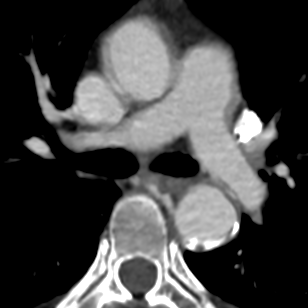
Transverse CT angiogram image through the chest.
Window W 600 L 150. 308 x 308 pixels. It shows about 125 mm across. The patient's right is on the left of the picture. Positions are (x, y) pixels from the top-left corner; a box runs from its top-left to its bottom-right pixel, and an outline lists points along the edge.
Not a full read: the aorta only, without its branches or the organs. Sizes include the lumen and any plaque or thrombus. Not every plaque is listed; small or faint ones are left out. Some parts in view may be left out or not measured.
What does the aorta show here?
[{"segment": "ascending aorta", "location": "outline (130, 22) (150, 24) (165, 45) (170, 63) (170, 78) (158, 97) (135, 98) (117, 85) (113, 34)", "finding": "no aneurysm, dissection or stenosis", "size": "about 23 mm wide, cut at a slant", "lumen": "near 280 HU"},
{"segment": "descending thoracic aorta", "location": "outline (198, 185) (217, 188) (233, 207) (236, 220) (236, 232) (211, 250) (186, 247) (183, 235) (176, 225) (179, 205)", "finding": "single lumen, without aneurysm or stenosis", "size": "measuring 27 by 24 mm", "lumen": "near 280 HU", "calcified plaque": "(191, 246), on the right posterior side; (209, 245), along the posterior wall"}]